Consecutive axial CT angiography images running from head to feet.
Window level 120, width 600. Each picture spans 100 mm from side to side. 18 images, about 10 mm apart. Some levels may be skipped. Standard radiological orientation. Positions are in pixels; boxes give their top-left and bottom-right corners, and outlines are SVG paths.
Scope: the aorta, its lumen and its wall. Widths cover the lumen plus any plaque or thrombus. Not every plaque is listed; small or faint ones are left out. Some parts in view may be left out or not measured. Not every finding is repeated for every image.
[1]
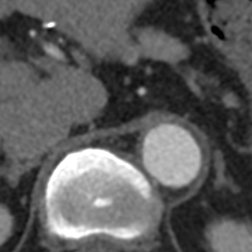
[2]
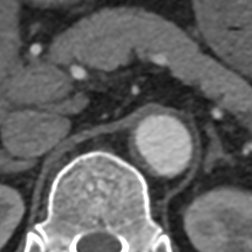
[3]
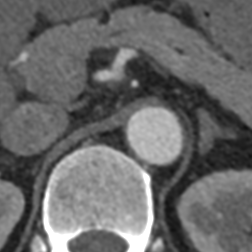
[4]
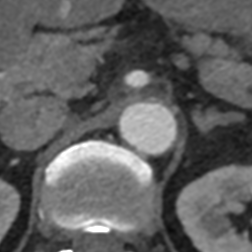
Image 2. Aorta outline M151 117L172 118L187 134L188 158L177 171L152 173L129 150L132 132Z: not aneurysmal, dissected or narrowed, 24 x 22 mm. Non-calcified wall material: (x=135, y=150), along the right wall.
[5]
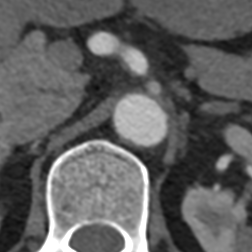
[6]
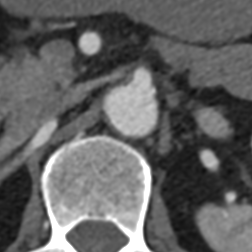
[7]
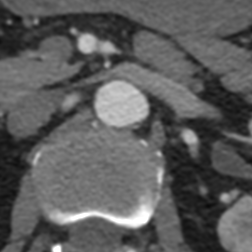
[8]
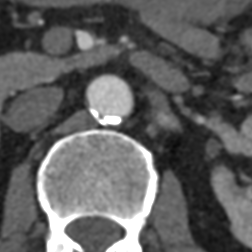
Image 5. Aorta outline M134 95L151 100L165 116V132L154 143H136L129 136H124L115 124L117 105L124 98Z: not aneurysmal, dissected or narrowed, 22 x 18 mm.
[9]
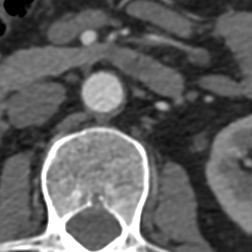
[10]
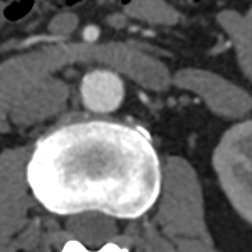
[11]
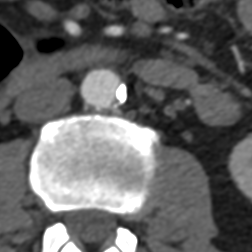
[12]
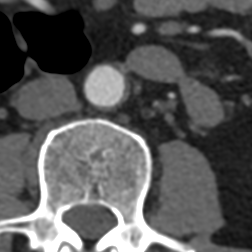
Image 12. Abdominal aorta outline M98 68L117 71L128 84V96L118 106L95 104L88 97L86 82Z: not aneurysmal, dissected or narrowed, measuring 18 by 15 mm. Non-calcified wall material: (x=125, y=93), on the left side.
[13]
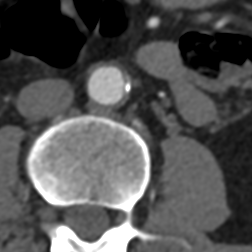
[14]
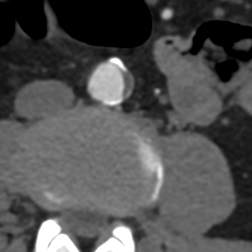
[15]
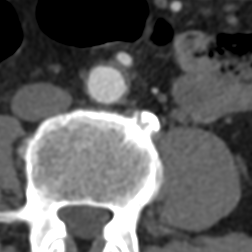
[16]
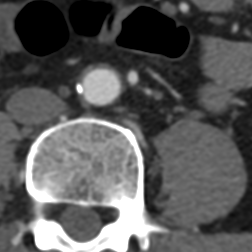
Image 13. Abdominal aorta outline M102 61L117 63L131 82V95L120 106L97 101L90 94L91 68Z: not aneurysmal, dissected or narrowed, 19 x 16 mm. Lumen: (x=106, y=86). Non-calcified wall material: (x=113, y=64), along the anterior wall; (x=120, y=102), on the left posterior side. Calcified plaque: (x=127, y=87), on the left side.
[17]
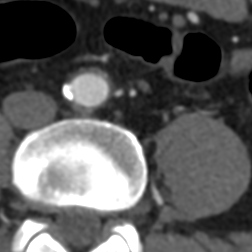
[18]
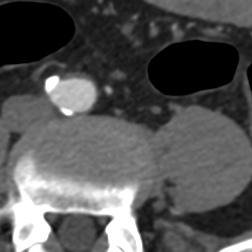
Image 17. Abdominal aorta outline M80 66H99L111 78L109 92L90 111L76 109L64 95L69 75Z: no aneurysm, dissection or stenosis, 20 x 17 mm. Lumen: (x=90, y=90). Non-calcified wall material: (x=81, y=108), on the posterior side; (x=91, y=70), along the anterior wall. Calcified plaque: (x=69, y=95), on the right side.
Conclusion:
No aneurysm, dissection or stenosis on these images. Atherosclerosis, with calcified plaque and non-calcified plaque or thrombus.